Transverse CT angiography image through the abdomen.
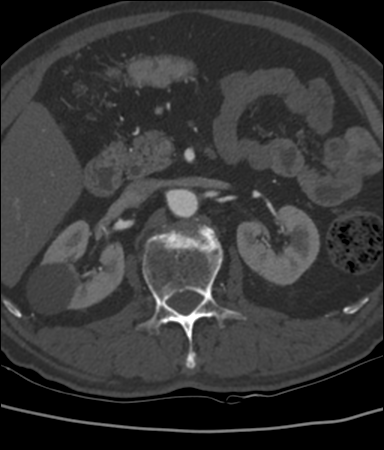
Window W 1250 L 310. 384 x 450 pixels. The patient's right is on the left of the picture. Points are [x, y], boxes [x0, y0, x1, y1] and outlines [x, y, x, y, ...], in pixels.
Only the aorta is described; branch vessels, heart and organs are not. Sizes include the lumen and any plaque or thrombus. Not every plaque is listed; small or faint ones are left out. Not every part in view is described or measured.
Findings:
Abdominal aorta [168, 191, 195, 215]: no aneurysm, dissection or stenosis.
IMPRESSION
No aneurysm, dissection or stenosis here.